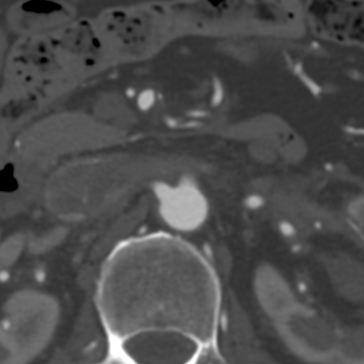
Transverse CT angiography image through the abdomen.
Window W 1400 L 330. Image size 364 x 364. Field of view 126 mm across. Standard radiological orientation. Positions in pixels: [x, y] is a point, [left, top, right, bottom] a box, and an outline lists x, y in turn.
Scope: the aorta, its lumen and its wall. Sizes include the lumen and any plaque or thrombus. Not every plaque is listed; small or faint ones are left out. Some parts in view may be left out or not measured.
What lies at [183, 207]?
Contrast-filled lumen of the abdominal aorta.
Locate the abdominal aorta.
[159, 181, 208, 230].
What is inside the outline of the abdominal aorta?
Contrast-filled lumen: about 610 HU.
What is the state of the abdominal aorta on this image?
Single lumen, without aneurysm or stenosis.
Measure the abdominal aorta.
Diameter about 17 mm.